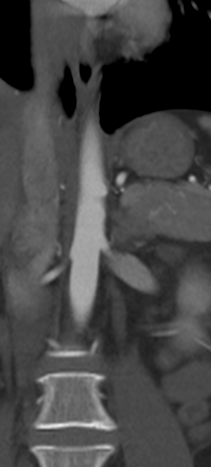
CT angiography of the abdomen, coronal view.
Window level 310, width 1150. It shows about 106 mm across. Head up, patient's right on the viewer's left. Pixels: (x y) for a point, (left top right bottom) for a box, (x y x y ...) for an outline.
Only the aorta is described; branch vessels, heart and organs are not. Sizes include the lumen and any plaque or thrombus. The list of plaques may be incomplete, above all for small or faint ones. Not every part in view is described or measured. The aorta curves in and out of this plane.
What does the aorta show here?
Abdominal aorta: (69 127 107 319)
- finding: unremarkable
- size: greatest width here about 16 mm